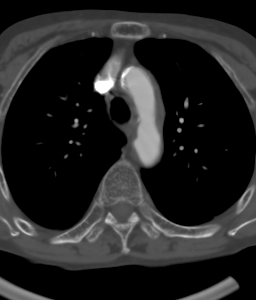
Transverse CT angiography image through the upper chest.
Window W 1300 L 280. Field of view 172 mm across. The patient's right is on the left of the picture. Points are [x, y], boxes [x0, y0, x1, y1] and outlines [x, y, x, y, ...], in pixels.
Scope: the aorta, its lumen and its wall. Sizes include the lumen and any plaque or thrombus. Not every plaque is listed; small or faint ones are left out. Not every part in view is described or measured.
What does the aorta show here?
Aortic arch outline [132, 65, 143, 68, 151, 75, 159, 90, 160, 101, 164, 109, 161, 125, 162, 149, 158, 159, 149, 166, 140, 164, 132, 156, 131, 139, 137, 131, 138, 113, 131, 95, 123, 91, 120, 86, 120, 75]: no aneurysm, dissection or stenosis, seen along its length, about 20 mm in width. Contrast-filled lumen: outline [136, 68, 146, 73, 153, 88, 154, 122, 160, 138, 158, 156, 148, 165, 141, 161, 133, 144, 137, 137, 139, 115, 133, 98, 123, 88, 125, 85, 124, 80, 127, 79, 127, 75, 135, 71], about 500 HU. Non-calcified wall material: [135, 155]; [159, 112].